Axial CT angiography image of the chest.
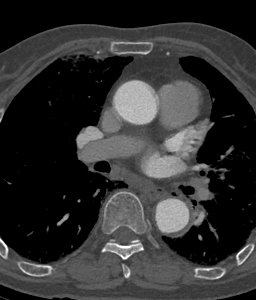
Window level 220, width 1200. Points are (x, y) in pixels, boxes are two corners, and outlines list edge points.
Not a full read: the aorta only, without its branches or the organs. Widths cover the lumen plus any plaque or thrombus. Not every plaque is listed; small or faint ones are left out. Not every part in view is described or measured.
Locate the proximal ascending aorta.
(114, 81)-(156, 123).
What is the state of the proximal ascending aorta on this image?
No dissection or stenosis seen.
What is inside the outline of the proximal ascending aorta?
Lumen: near 470 HU.
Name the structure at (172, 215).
Lumen of the descending thoracic aorta.
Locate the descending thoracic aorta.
(153, 197)-(190, 234).
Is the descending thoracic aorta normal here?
Not aneurysmal, dissected or narrowed.
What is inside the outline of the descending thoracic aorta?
Lumen: outline (167, 199) (179, 200) (184, 204) (188, 212) (188, 219) (183, 227) (169, 232) (162, 231) (156, 220) (158, 204), near 450 HU.